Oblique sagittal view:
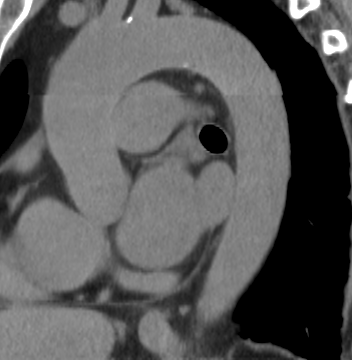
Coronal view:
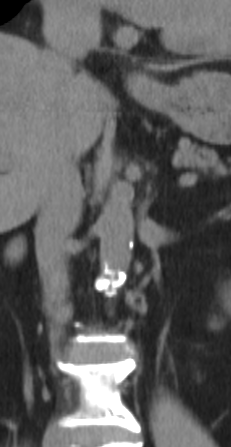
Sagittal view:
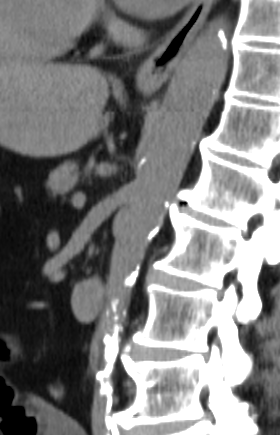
CT of the aorta, lengthwise reformats of the chest and abdomen.
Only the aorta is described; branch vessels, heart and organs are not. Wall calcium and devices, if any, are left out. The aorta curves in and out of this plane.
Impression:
Non-contrast CT. Attenuation in the aorta is near 40 HU. No significant aortic disease.